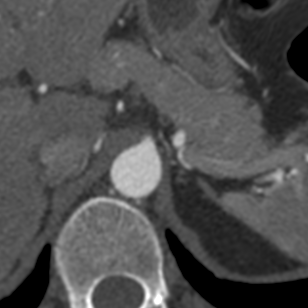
CT angiogram of the aorta, axial slice.
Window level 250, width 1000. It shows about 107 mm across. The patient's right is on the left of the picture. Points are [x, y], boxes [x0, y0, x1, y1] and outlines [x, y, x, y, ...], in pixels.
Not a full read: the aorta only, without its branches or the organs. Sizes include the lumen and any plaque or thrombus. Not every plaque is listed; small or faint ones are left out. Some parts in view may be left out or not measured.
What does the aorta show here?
Aorta [110, 140, 161, 197]: normal, 21 x 17 mm. Patent lumen: near 480 HU.